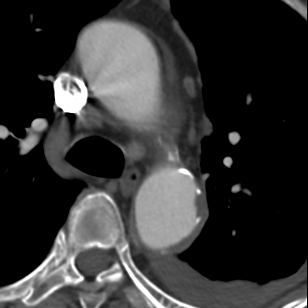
Axial CT angiography image of the chest.
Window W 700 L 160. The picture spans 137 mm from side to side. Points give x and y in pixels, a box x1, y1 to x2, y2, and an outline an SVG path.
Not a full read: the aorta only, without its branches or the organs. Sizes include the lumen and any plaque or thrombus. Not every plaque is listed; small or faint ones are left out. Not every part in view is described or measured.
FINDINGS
Ascending aorta outline M99 21H117L139 29L155 50L160 77V108L157 119L150 127H137L119 118L91 92L84 80L78 52L79 37L85 29Z: no dissection or stenosis seen; the true width is hard to judge on this cut, about 33 mm wide, cut at a slant. Patent lumen: about 270 HU.
Descending aorta outline M167 163H175L193 177L197 193L205 201L208 221L205 232L195 243L174 255L156 256L147 253L138 244L132 234L129 217L143 182Z: wider than usual, short axis about 34 mm (oblique cut). Patent lumen: outline M165 164L173 166V170L179 175L193 178L197 191L194 205L199 221L191 232L177 243L161 249H152L138 234L135 197L143 182Z, about 270 HU. Non-calcified wall material: (x=133, y=224), on the right posterior side; (x=157, y=253), on the right posterior side; (x=201, y=227), on the left posterior side. Wall calcification: (x=184, y=171), along the anterior wall.
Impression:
Mild dilatation of the descending aorta. Atherosclerosis, with calcified plaque and non-calcified plaque or thrombus.